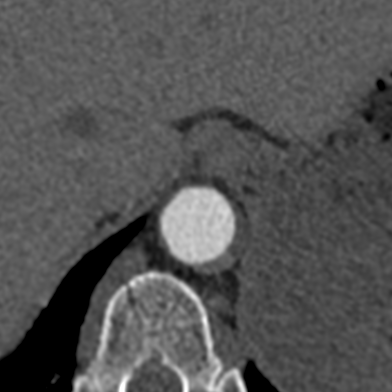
CT angiography of the aorta, axial slice.
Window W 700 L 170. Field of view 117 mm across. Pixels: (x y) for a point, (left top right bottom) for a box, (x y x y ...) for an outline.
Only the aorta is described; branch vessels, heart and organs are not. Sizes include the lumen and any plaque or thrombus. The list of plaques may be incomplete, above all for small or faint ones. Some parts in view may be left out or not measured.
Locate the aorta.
(162 187 242 269).
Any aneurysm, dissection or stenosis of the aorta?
Single lumen, without aneurysm or stenosis.
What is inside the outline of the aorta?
Contrast-filled lumen: about 340 HU. Non-calcified plaque or thrombus: (230 253), along the left posterior wall, near 50 HU.
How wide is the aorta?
Diameter about 24 mm.